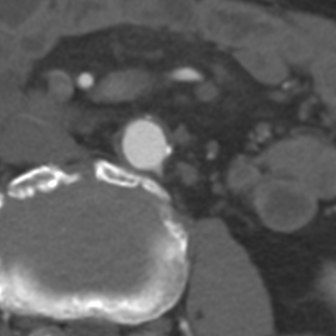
CT angiography of the abdomen, axial slice.
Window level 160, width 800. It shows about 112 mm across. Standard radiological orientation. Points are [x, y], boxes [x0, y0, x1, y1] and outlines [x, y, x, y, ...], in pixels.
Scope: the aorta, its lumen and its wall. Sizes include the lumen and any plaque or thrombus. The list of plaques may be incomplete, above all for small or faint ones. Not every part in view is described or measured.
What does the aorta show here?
Abdominal aorta [117, 117, 170, 168]: no aneurysm, dissection or stenosis, about 18 mm across. Lumen: [144, 145], about 350 HU.